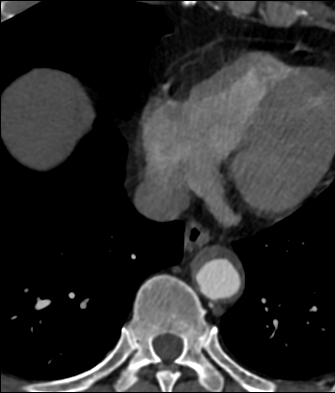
Transverse CT angiography image through the chest.
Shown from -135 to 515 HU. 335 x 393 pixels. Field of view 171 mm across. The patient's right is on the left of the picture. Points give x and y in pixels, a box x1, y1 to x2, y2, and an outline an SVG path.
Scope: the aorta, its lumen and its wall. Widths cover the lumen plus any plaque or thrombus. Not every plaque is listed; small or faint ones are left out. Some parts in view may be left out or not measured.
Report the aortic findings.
Descending aorta x1=191 y1=246 x2=243 y2=300: non-enhancing wall thickening beside the lumen, 31 x 26 mm. Contrast-filled lumen: outline M213 259H226L239 275V287L230 296L212 299L200 291L196 277L198 271Z, on the posterior side, taking 55% of the vessel's area, about 320 HU. Wall thickening: (x=207, y=254), along the anterior wall, about 60 HU.